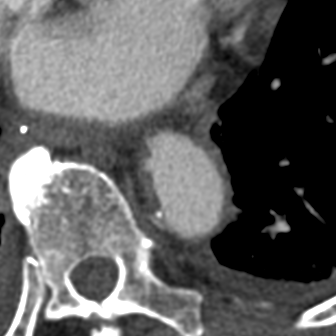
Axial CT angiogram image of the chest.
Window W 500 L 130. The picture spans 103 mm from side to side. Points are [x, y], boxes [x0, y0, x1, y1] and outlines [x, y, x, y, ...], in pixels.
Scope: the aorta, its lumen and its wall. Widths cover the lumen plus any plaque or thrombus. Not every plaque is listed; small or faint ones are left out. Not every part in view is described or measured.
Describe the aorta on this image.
Descending aorta outline [158, 135, 176, 135, 187, 140, 216, 171, 220, 179, 220, 210, 209, 230, 185, 235, 158, 219, 160, 203, 140, 177, 145, 144]: single lumen, without aneurysm or stenosis, about 22 mm wide, cut at a slant. Non-calcified wall material: [146, 177], on the right side, about 70 HU. Wall calcification: [159, 214], along the right posterior wall.